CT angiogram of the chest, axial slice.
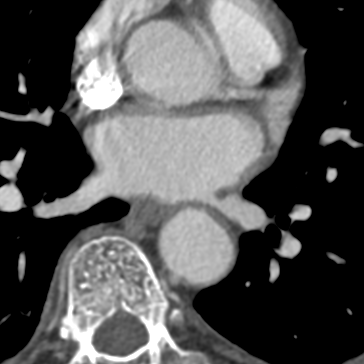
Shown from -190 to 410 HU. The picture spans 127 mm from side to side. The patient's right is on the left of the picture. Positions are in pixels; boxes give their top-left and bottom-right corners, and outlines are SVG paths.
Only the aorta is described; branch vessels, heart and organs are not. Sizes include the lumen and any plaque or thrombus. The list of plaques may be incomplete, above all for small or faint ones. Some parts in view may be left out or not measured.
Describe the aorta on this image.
Proximal ascending aorta: x1=126 y1=31 x2=215 y2=117
- finding: no aneurysm, dissection or stenosis
- size: measuring 33 by 28 mm
Descending aorta: x1=160 y1=210 x2=230 y2=282
- finding: no aneurysm, dissection or stenosis
- size: about 25 mm across